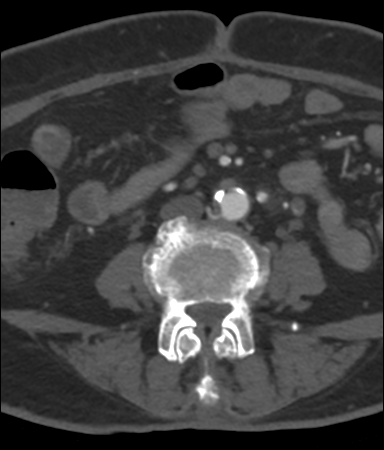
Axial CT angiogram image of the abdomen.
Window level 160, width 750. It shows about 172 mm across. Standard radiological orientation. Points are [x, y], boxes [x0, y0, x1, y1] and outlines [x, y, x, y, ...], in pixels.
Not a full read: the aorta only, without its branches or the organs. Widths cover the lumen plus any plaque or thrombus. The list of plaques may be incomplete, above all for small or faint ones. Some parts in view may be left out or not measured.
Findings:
Abdominal aorta outline [231, 188, 238, 188, 246, 199, 245, 212, 237, 218, 227, 218, 222, 213, 222, 206, 215, 200, 217, 191, 228, 191]: no aneurysm, dissection or stenosis, measuring 15 by 13 mm. Wall calcification: [219, 195], on the right anterior side; [239, 190], along the left anterior wall.
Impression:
No aneurysm, dissection or stenosis here. Atherosclerosis, with aortic wall calcification.